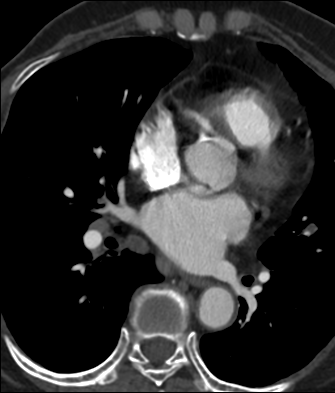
Axial CT angiogram image of the chest.
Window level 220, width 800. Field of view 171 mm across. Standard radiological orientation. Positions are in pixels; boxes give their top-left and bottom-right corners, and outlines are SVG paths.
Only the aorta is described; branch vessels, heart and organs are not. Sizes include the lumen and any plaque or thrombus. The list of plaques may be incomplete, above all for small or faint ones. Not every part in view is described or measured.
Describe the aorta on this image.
Descending aorta: outline M210 287L224 288L231 294L233 301L230 319L219 328H211L199 318L200 298Z
- finding: single lumen, without aneurysm or stenosis
- size: 22 x 18 mm